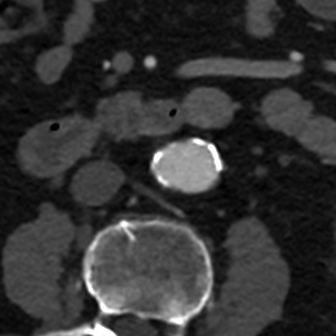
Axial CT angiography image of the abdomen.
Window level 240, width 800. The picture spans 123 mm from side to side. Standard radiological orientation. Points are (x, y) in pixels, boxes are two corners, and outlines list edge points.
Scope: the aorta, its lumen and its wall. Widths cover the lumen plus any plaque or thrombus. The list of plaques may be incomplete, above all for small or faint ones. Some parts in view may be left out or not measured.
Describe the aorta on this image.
Abdominal aorta (152, 141)-(221, 191): no aneurysm, dissection or stenosis, short axis about 18 mm (oblique cut). Contrast-filled lumen: outline (169, 144) (175, 148) (186, 144) (206, 150) (213, 159) (215, 178) (204, 189) (196, 191) (171, 185) (170, 180) (155, 171) (163, 156) (162, 151), near 340 HU. Calcified plaque: (157, 156), along the right wall; (160, 178), along the right posterior wall; (212, 148), on the left anterior side.